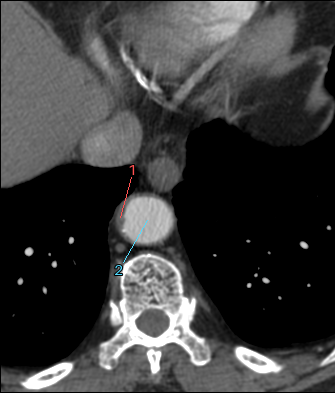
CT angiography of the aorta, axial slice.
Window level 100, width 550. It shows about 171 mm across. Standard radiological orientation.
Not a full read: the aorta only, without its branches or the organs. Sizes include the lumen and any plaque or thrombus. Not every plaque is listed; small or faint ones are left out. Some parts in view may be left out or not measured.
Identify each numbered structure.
1. Non-calcified plaque or thrombus in the aorta.
2. Lumen of the aorta.
No aneurysm, dissection or stenosis here. Non-calcified plaque or thrombus.